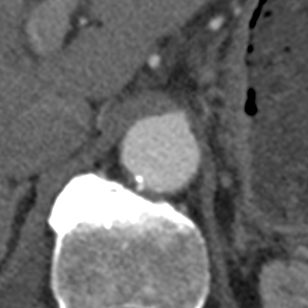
Transverse CT angiogram image through the abdomen.
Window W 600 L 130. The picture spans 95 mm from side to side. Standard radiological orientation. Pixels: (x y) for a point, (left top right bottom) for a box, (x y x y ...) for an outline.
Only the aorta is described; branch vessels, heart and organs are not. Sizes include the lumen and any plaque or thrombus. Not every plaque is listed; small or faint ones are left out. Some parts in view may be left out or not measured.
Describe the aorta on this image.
Abdominal aorta: (123 116 196 188)
- finding: single lumen, without aneurysm or stenosis
- size: diameter about 23 mm
- patent lumen: about 230 HU
- calcified plaque: (139 179), along the right posterior wall